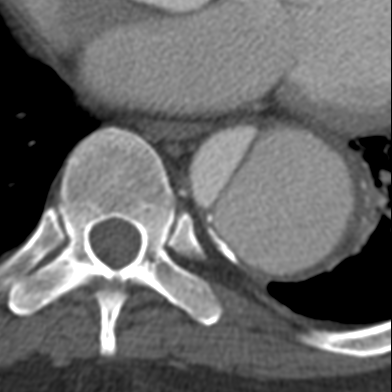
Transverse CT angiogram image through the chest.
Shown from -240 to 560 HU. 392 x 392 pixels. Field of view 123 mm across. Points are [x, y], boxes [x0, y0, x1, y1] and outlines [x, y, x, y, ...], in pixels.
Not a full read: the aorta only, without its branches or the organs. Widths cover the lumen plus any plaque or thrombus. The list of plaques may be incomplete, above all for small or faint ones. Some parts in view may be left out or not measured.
Aorta:
Descending thoracic aorta [189, 122, 365, 281]: aneurysm with dissection, 58 x 48 mm. True lumen: [216, 162], on the right anterior side. False lumen: outline [294, 129, 305, 130, 307, 135, 322, 141, 328, 152, 342, 159, 350, 180, 348, 189, 353, 210, 346, 216, 342, 234, 330, 251, 314, 264, 280, 275, 232, 249, 213, 230, 212, 214, 232, 178, 251, 159, 255, 144], about 200 HU. Non-calcified plaque or thrombus: outline [256, 122, 267, 122, 269, 125, 271, 122, 277, 122, 279, 125, 258, 138, 255, 136], on the anterior side; outline [350, 163, 361, 182, 363, 221, 350, 251, 333, 268, 303, 281, 272, 281, 240, 266, 240, 258, 246, 257, 271, 274, 281, 276, 314, 265, 331, 252, 343, 234, 347, 216, 354, 210, 347, 170], on the left posterior side. Wall calcification: [229, 254], along the right posterior wall.
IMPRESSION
Aneurysm with dissection of the descending thoracic aorta. Calcified plaque.